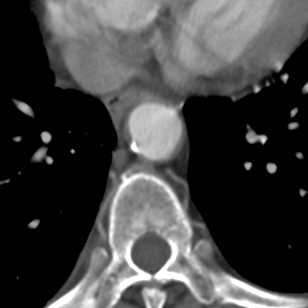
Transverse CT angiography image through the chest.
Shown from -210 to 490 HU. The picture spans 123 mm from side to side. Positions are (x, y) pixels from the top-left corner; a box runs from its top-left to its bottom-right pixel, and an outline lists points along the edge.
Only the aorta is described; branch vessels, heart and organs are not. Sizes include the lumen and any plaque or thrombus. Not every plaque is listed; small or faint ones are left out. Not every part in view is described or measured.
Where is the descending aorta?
(125, 101)-(183, 162).
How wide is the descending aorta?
25 x 24 mm.
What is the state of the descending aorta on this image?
No aneurysm, dissection or stenosis.
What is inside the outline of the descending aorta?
Contrast-filled lumen: near 310 HU. Non-calcified plaque or thrombus: (179, 144), on the left posterior side, near 70 HU. Calcified plaque: (134, 147), on the right posterior side.